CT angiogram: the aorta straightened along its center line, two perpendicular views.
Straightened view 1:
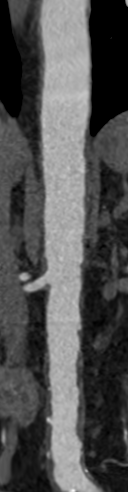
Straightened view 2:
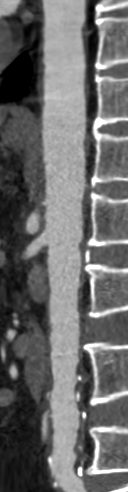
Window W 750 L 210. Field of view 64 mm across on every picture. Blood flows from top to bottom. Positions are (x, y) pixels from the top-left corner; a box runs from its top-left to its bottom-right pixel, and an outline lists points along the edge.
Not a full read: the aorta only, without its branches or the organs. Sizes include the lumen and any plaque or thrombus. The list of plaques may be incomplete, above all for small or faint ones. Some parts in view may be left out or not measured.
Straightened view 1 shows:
Aorta from the descending thoracic part to the abdominal part (38, 0)-(91, 491): not aneurysmal, dissected or narrowed, greatest width here about 24 mm. Non-calcified wall material: outline (79, 357) (82, 359) (84, 370) (81, 375) (83, 378) (81, 385) (84, 387) (82, 391) (76, 384) (76, 362); outline (80, 397) (83, 398) (81, 402) (84, 404) (84, 409) (81, 411) (85, 420) (81, 427) (84, 431) (81, 436) (82, 442) (79, 440) (76, 429); (87, 198).
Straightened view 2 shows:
Aorta from the descending thoracic part to the abdominal part (38, 0)-(87, 491): no aneurysm, dissection or stenosis, greatest width here about 22 mm. Non-calcified wall material: (49, 428); (50, 384). Wall calcification: (50, 460); (79, 472); (84, 415).
Conclusion:
No aneurysm, dissection or stenosis here. Atherosclerosis, with calcified plaque and non-calcified plaque or thrombus.